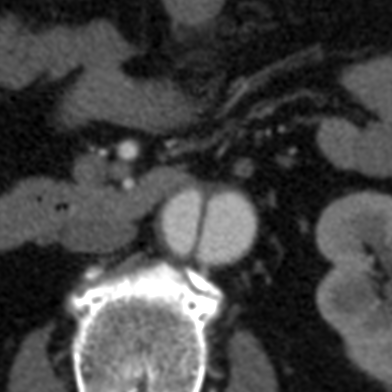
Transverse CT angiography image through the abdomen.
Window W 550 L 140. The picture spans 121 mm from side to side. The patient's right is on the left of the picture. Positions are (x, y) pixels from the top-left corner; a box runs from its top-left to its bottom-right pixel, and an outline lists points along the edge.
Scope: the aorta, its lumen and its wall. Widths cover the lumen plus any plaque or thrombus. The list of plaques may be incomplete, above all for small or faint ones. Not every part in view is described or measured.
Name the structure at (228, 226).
False lumen of the abdominal aorta.
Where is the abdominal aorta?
Outline (207, 184) (236, 190) (248, 202) (254, 217) (250, 243) (236, 257) (221, 263) (182, 255) (168, 243) (164, 230) (166, 206) (184, 190).
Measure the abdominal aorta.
Measuring 28 by 24 mm.
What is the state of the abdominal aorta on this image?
Dissection, with two lumens.
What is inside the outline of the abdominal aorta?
True lumen: (181, 219), along the right wall. False lumen: (228, 226), along the left wall, about 220 HU. Non-calcified wall material: (194, 252), on the right posterior side; outline (207, 184) (221, 184) (230, 189) (204, 206) (196, 191), on the anterior side.